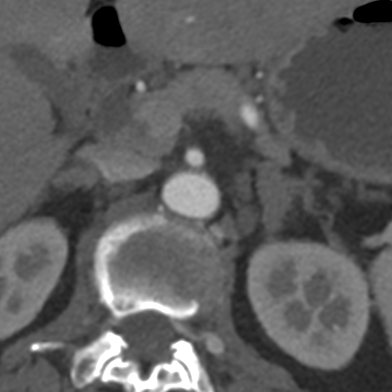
Axial CT angiogram image of the abdomen.
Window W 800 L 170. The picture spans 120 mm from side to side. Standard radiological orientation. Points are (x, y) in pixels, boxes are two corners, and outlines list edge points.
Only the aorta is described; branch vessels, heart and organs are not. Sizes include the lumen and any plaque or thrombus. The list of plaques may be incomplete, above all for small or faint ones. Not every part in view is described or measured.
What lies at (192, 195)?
Lumen of the abdominal aorta.
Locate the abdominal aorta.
(165, 175)-(216, 214).
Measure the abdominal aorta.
Short axis about 12 mm (oblique cut).
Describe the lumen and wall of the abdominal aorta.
Lumen: about 330 HU.
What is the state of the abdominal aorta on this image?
Not aneurysmal, dissected or narrowed.